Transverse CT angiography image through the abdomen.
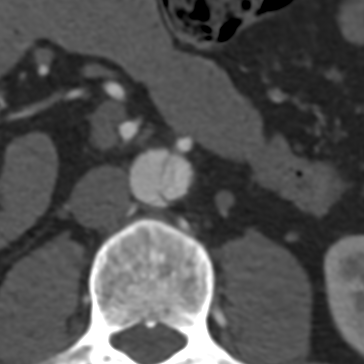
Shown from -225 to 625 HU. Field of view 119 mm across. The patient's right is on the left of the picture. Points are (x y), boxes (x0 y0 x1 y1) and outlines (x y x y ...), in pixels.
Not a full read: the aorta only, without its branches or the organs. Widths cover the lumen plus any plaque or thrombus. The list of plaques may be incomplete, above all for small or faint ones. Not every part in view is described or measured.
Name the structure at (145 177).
False lumen of the abdominal aorta.
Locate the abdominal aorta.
(131 151 190 205).
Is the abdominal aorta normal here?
Dissection.
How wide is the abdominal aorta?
Diameter about 19 mm.
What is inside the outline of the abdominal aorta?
True lumen: outline (172 155 181 157 190 166 190 178 181 195 166 199 158 184 166 158), on the left side. False lumen: outline (148 151 167 152 157 184 162 205 139 199 131 186 131 170), on the right side, about 270 HU.